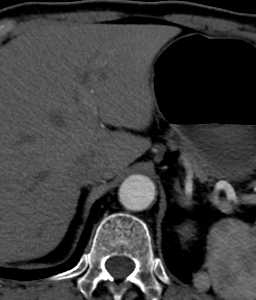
Axial CT angiogram image of the aorta.
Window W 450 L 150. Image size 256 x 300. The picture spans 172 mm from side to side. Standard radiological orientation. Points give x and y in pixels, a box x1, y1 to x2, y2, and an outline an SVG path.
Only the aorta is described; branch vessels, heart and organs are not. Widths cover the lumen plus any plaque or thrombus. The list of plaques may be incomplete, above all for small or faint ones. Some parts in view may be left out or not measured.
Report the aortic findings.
Aorta x1=120 y1=175 x2=153 y2=209: no aneurysm, dissection or stenosis, diameter about 23 mm. Patent lumen: near 220 HU.